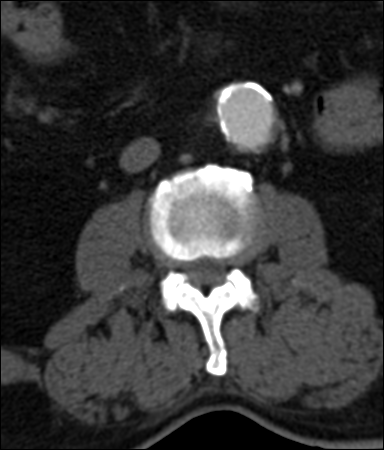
CT angiography of the abdomen, axial slice.
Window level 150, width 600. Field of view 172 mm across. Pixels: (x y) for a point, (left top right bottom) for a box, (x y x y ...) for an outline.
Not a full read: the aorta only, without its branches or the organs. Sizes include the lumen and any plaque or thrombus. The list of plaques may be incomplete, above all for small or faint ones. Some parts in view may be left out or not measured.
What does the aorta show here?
Abdominal aorta: (215 83 279 155)
- finding: aneurysm
- size: measuring 34 by 27 mm
- patent lumen: outline (240 86 256 92 268 107 272 107 273 121 270 124 268 139 264 143 251 143 248 147 239 147 239 140 231 131 230 122 224 118 222 104 229 102 233 92), near 240 HU
- non-calcified wall material: outline (231 144 236 144 239 149 255 151 256 155 242 155 236 152), on the posterior side; (263 147), on the left posterior side; outline (273 109 279 114 279 131 276 137 270 140 270 129 275 120), on the left side
- calcified plaque: (223 125), on the right side; (226 93), along the right anterior wall; (257 87), on the left anterior side